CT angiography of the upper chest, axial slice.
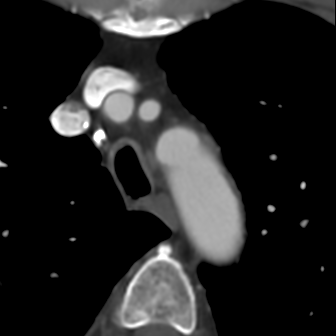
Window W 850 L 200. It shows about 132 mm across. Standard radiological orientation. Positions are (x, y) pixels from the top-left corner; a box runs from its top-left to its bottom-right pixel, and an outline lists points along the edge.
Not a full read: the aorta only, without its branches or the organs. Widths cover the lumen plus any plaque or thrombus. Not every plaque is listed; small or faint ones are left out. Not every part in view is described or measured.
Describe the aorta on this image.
[{"segment": "aortic arch", "location": "outline (175, 128) (187, 130) (197, 138) (199, 146) (218, 166) (235, 198) (240, 232) (235, 246) (226, 256) (209, 255) (198, 246) (181, 215) (169, 179) (169, 167) (158, 158) (159, 139)", "finding": "single lumen, without aneurysm or stenosis", "size": "cut lengthwise, about 21 mm wide"}]